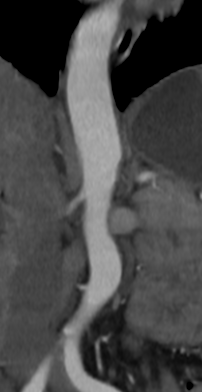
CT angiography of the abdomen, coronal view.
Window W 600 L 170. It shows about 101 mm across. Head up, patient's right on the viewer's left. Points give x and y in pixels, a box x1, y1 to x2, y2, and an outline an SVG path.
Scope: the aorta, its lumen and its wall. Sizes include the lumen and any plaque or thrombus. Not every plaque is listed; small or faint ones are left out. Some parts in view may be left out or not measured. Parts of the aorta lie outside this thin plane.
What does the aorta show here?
Aorta from the descending thoracic part to the abdominal part outline M100 10L116 12L114 30L107 46L104 76L107 81L120 157L106 200L105 232L116 250L119 277L111 293L93 309H88L87 287L92 278L87 235L88 201L84 192V160L70 112L68 86L78 31L89 16Z: no aneurysm, dissection or stenosis, greatest width here about 20 mm.